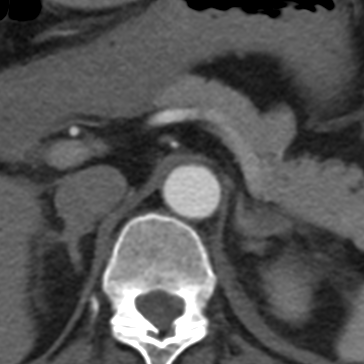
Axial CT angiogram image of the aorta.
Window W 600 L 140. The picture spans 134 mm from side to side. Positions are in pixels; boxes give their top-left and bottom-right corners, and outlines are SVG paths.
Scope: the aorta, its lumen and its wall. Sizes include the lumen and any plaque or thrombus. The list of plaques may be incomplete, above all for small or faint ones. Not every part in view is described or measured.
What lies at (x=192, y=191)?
Patent lumen of the aorta.
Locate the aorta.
x1=166 y1=168 x2=216 y2=214.
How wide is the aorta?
Measuring 20 by 17 mm.
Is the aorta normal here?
Normal.
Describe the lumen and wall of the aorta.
Patent lumen: near 290 HU.